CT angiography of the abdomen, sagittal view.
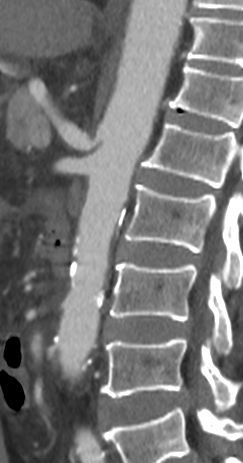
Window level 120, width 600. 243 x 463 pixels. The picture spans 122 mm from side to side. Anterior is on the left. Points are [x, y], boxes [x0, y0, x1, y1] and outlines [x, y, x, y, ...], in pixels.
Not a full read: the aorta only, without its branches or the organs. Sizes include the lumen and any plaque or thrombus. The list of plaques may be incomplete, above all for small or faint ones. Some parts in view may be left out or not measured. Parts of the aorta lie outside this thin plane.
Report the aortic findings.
Aorta from the descending thoracic part to the abdominal part outline [133, 0, 186, 0, 182, 43, 176, 62, 167, 65, 156, 124, 144, 157, 136, 160, 119, 241, 105, 268, 95, 338, 99, 353, 82, 384, 67, 384, 55, 366, 54, 338, 89, 189, 87, 166, 114, 92, 110, 86, 117, 81]: single lumen, without aneurysm or stenosis, up to about 27 mm wide on this picture. Non-calcified plaque or thrombus: outline [62, 371, 72, 378, 82, 372, 87, 375, 81, 384, 67, 384, 62, 379]; [114, 240]; [176, 56]. Calcified plaque: [73, 267]; [75, 251]; [89, 361]; [100, 302]; [123, 212].